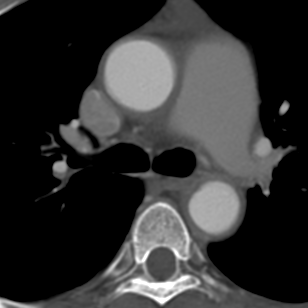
Axial CT angiogram image of the chest.
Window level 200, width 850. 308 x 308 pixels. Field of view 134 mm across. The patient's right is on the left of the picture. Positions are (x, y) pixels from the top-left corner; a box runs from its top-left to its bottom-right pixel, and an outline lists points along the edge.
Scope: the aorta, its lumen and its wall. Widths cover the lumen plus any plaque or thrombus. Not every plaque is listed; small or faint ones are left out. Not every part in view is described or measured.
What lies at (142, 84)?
Patent lumen of the ascending aorta.
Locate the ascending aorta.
(106, 40)-(173, 110).
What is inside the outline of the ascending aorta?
Patent lumen: near 350 HU.
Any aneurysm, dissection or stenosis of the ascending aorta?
Not aneurysmal, dissected or narrowed.
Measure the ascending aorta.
About 30 mm across.
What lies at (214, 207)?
Patent lumen of the descending aorta.
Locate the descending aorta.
(189, 182)-(239, 233).
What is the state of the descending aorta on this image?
No aneurysm, dissection or stenosis.
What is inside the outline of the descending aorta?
Patent lumen: near 340 HU.
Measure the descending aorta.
23 x 21 mm.